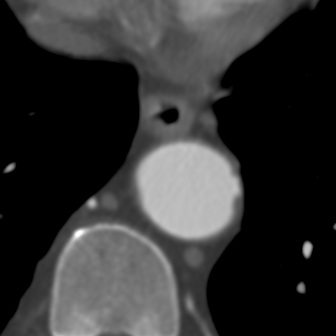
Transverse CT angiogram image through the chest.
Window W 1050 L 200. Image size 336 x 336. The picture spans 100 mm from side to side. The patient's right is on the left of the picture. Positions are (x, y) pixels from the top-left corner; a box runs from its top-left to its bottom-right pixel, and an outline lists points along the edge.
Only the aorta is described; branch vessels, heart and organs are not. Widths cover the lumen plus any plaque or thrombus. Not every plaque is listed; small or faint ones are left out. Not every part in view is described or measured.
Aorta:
Descending thoracic aorta (134, 138)-(241, 241): mild dilatation, 33 x 30 mm.
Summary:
Mild dilatation of the descending thoracic aorta.